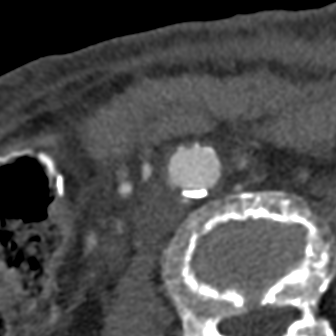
Transverse CT angiography image through the abdomen.
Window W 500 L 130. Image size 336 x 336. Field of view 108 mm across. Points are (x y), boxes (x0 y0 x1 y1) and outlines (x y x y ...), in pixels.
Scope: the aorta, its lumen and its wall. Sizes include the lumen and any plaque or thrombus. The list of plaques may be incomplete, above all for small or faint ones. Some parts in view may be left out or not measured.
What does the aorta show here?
[{"segment": "abdominal aorta", "location": "outline (194 145 211 145 215 149 217 177 205 196 185 196 170 175 172 156 179 149 190 149)", "finding": "single lumen, without aneurysm or stenosis", "size": "17 x 15 mm", "wall calcification": "(198 194), along the posterior wall"}]